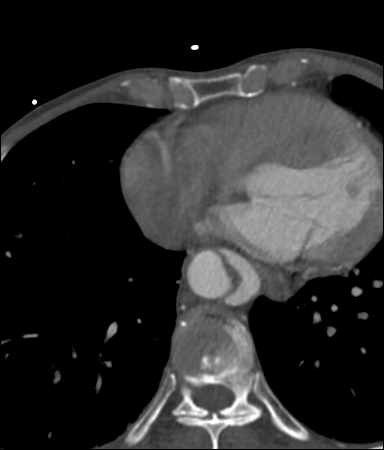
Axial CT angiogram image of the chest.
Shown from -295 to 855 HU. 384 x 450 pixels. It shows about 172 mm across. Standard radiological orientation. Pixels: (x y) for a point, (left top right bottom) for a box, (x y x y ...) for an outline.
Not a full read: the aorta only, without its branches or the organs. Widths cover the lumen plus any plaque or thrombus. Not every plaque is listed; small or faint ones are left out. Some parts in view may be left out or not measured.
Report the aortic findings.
Descending aorta: outline (219 249 227 249 245 258 257 273 258 290 245 302 231 305 219 297 204 297 195 293 189 284 188 267 192 257 201 251)
- finding: dissection, with two lumens
- size: about 24 mm wide, cut at a slant
- true lumen: outline (201 251 214 251 221 258 230 278 228 293 217 297 204 297 192 290 188 281 188 267 193 256), along the right wall
- false lumen: outline (221 249 227 249 245 258 254 267 258 276 258 290 245 302 237 305 226 303 225 299 239 286 242 278 236 266 221 253), on the left side, about 410 HU